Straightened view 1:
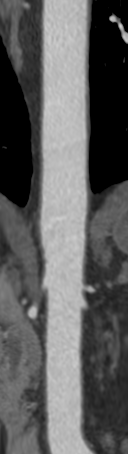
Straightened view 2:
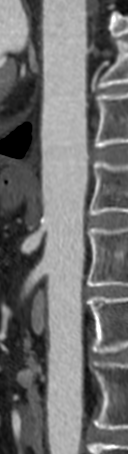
CT angiogram: the aorta straightened along its center line, two perpendicular views.
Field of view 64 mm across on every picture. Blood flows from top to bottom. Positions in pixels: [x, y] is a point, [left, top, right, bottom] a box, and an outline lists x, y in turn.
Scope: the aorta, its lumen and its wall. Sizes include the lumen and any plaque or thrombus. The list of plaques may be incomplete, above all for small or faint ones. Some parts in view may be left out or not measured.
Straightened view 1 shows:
Aorta from the descending thoracic part to the abdominal part [41, 0, 91, 453]: no aneurysm, dissection or stenosis, up to about 21 mm wide on this picture.
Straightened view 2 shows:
Aorta from the descending thoracic part to the abdominal part [39, 0, 86, 453]: no aneurysm, dissection or stenosis, up to about 22 mm wide on this picture. Non-calcified plaque or thrombus: [48, 344]. Calcified plaque: [43, 220].
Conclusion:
No aneurysm, dissection or stenosis here. Atherosclerosis, with calcified and non-calcified wall material.